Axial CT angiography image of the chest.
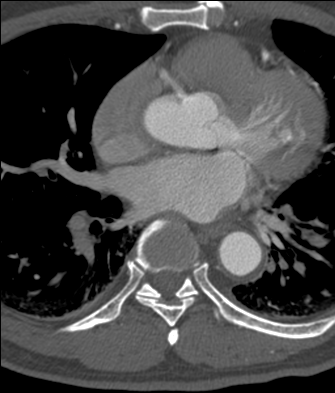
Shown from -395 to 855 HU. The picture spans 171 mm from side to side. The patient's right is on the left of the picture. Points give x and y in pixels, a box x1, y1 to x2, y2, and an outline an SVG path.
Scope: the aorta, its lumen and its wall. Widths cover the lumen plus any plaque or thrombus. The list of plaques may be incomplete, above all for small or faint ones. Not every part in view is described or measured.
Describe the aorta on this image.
Descending thoracic aorta outline M235 232H243L251 236L260 248V261L252 270L244 274L232 273L223 264L220 257V246L225 237Z: not aneurysmal, dissected or narrowed, about 21 mm across.